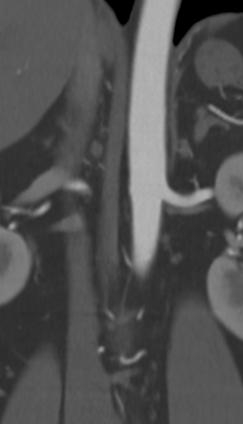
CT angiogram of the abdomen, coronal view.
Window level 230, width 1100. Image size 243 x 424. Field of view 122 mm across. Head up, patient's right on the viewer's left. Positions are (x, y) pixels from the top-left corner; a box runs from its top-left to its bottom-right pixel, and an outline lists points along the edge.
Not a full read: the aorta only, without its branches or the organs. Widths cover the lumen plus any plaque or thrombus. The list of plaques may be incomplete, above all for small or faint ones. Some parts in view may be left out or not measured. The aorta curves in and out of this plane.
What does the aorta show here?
Aorta from the descending thoracic part to the abdominal part (129, 0)-(177, 268): normal, greatest width here about 18 mm.